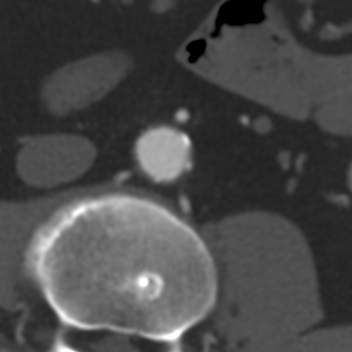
Axial CT angiogram image of the abdomen.
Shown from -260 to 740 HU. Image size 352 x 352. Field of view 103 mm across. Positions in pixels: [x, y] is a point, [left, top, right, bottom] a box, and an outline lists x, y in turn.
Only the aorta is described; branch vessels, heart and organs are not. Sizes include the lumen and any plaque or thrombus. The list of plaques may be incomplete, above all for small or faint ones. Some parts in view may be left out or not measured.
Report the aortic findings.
Abdominal aorta: outline [155, 123, 172, 123, 192, 143, 192, 163, 176, 181, 157, 181, 138, 160, 138, 139]
- finding: not aneurysmal, dissected or narrowed
- size: measuring 17 by 16 mm
- calcified plaque: [185, 140], on the left anterior side